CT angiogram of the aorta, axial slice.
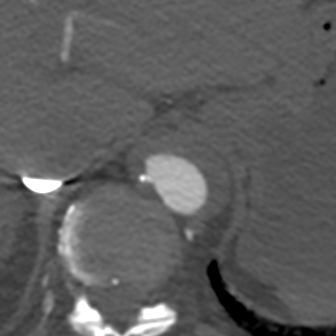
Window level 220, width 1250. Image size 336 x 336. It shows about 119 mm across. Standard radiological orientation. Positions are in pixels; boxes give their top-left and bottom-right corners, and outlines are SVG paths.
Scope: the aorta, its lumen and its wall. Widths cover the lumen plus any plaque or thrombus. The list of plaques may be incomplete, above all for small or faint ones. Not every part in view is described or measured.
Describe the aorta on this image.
Aorta x1=139 y1=132 x2=229 y2=214: non-enhancing wall thickening beside the lumen, short axis about 25 mm (oblique cut). Contrast-filled lumen: outline M152 155L184 158L198 170L206 184V197L197 210L177 212L164 203L151 182L150 170L145 163Z, along the right posterior wall, taking 45% of the vessel's area. Wall thickening: outline M155 132L189 134L203 141L223 163L229 176V198L221 214L209 210L207 180L187 156L176 152L150 156L139 153V142Z, along the left anterior wall, near 50 HU. Wall calcification: (x=142, y=178), along the right wall.